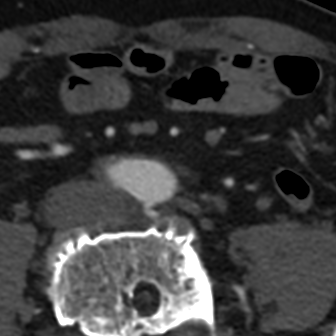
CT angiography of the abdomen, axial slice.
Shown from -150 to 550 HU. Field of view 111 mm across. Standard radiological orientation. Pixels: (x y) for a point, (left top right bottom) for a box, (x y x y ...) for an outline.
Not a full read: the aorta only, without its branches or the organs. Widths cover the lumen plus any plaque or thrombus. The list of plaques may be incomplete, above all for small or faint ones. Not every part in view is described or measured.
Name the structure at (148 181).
Patent lumen of the abdominal aorta.
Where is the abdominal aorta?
(113 159 177 203).
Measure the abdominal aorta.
About 14 mm wide, cut at a slant.
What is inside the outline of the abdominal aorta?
Patent lumen: near 280 HU.
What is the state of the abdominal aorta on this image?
Not aneurysmal, dissected or narrowed.